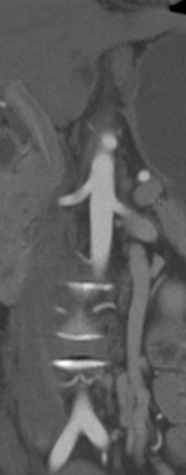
CT angiography of the abdomen, coronal view.
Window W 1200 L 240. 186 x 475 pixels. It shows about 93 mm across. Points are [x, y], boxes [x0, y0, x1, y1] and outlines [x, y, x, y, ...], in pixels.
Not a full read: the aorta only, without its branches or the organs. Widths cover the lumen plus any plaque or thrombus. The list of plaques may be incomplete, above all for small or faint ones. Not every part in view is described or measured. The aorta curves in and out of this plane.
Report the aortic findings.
[{"segment": "abdominal aorta", "location": "[88, 155, 117, 262]", "finding": "unremarkable", "size": "up to about 11 mm wide on this picture"}]